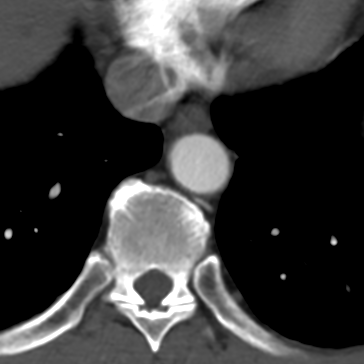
Transverse CT angiogram image through the chest.
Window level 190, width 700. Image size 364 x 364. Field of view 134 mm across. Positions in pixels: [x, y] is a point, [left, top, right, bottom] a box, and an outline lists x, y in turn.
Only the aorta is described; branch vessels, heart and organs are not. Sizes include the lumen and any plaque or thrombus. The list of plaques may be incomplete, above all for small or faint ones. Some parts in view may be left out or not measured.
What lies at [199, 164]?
Lumen of the descending thoracic aorta.
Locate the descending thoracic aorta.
Outline [187, 135, 206, 135, 226, 153, 228, 175, 213, 192, 193, 192, 172, 173, 172, 148].
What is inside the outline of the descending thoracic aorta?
Lumen: near 350 HU.
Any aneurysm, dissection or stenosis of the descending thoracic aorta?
Single lumen, without aneurysm or stenosis.
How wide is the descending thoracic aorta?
Measuring 23 by 21 mm.